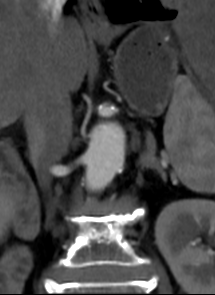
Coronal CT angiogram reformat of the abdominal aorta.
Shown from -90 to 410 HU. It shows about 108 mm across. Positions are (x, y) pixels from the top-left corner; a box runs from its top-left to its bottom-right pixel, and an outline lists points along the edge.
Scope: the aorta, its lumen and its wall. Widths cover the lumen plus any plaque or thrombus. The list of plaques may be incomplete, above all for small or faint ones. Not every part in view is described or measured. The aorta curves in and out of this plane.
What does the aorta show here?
Abdominal aorta (79, 123)-(125, 190): single lumen, without aneurysm or stenosis, greatest width here about 19 mm.